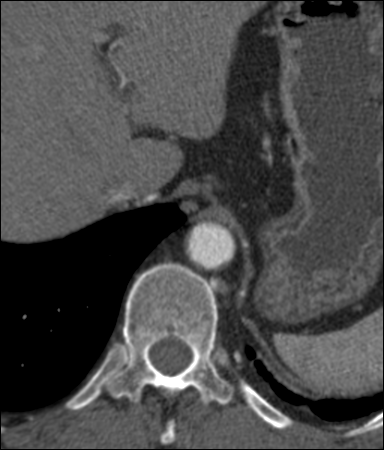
Axial CT angiogram image of the aorta.
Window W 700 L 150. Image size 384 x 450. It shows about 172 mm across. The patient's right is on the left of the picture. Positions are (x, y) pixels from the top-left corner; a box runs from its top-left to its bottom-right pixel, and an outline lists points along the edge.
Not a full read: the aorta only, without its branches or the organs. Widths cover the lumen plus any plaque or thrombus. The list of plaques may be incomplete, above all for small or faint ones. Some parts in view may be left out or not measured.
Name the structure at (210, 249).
Contrast-filled lumen of the aorta.
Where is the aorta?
(189, 222)-(233, 267).
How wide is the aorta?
About 20 mm across.
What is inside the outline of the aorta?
Contrast-filled lumen: near 300 HU.
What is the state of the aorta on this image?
Not aneurysmal, dissected or narrowed.